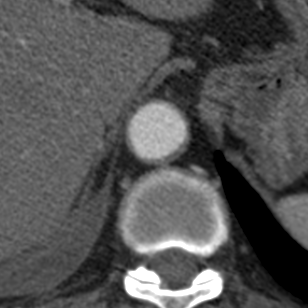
Axial CT angiography image of the aorta.
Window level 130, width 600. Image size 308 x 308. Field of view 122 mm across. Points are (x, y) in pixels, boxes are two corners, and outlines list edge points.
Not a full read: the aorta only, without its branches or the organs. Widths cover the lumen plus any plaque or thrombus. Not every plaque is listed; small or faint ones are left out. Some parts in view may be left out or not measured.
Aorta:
Aorta (123, 95)-(194, 167): mildly dilated, about 29 mm across. Patent lumen: outline (152, 102) (170, 105) (186, 124) (186, 138) (162, 159) (137, 155) (128, 136) (130, 120) (140, 107), about 250 HU. Non-calcified wall material: (183, 148), nearly circumferential.
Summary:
Mild dilatation of the aorta. Atherosclerosis, with non-calcified plaque or thrombus.